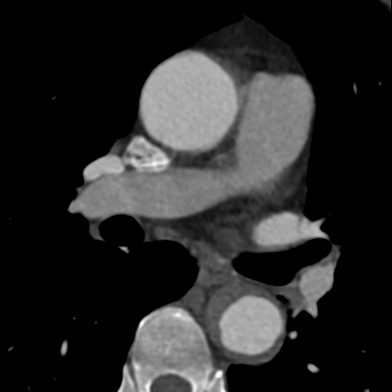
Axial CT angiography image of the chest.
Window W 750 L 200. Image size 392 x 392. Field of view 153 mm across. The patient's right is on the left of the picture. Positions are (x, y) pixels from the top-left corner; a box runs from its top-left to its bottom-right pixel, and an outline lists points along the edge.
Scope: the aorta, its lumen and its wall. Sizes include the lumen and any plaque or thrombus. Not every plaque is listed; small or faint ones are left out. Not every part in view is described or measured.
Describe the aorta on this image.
Ascending aorta: (141, 53)-(238, 150)
- finding: borderline calibre; not dissected or narrowed
- size: diameter about 38 mm
- lumen: near 320 HU
Descending thoracic aorta: (206, 284)-(284, 362)
- finding: non-enhancing thickening of the wall
- size: measuring 34 by 29 mm
- lumen: outline (244, 296) (267, 299) (276, 306) (283, 320) (283, 328) (274, 343) (267, 350) (253, 355) (229, 350) (222, 343) (222, 331) (218, 323) (225, 310), 60% of the cross-section
- wall thickening: (222, 298), around most of the circumference, near 80 HU